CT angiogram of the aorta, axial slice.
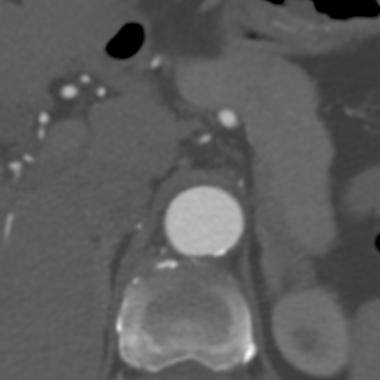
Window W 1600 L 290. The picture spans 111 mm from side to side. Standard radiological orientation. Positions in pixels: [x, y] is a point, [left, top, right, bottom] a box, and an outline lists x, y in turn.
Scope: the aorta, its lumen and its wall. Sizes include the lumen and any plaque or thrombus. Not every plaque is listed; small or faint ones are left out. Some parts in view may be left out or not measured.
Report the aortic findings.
Aorta: [164, 184, 243, 257]
- finding: no aneurysm, dissection or stenosis
- size: measuring 24 by 22 mm
- wall calcification: [221, 251], along the left posterior wall